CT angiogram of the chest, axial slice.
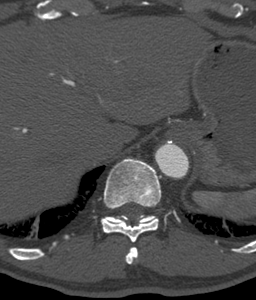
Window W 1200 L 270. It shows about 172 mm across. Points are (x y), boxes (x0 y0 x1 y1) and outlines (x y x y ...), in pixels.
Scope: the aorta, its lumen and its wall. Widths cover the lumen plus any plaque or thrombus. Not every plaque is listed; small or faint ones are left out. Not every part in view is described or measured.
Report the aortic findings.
Descending aorta (156 142 188 176): single lumen, without aneurysm or stenosis, short axis about 19 mm (oblique cut). Calcified plaque: (170 142), on the anterior side.